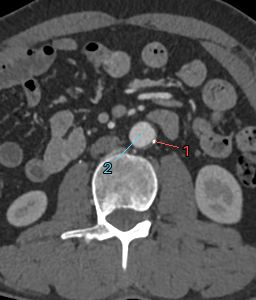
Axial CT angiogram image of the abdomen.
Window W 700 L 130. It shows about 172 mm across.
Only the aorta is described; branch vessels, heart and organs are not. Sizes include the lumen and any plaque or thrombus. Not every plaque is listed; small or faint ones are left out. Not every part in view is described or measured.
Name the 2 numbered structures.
1. Wall calcification in the abdominal aorta.
2. Lumen of the abdominal aorta.
No aneurysm, dissection or stenosis here. Atherosclerosis, with calcified plaque.